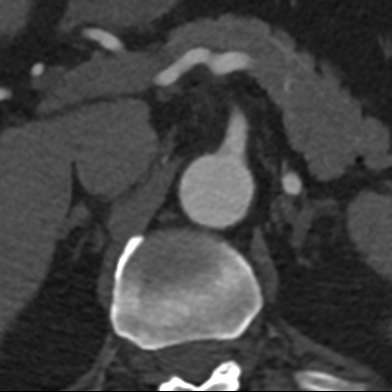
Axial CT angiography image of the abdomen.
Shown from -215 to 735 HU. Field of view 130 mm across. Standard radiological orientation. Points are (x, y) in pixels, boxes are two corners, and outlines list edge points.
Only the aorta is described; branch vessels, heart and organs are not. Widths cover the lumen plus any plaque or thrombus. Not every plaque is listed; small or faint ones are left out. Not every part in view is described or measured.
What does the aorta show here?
Abdominal aorta (180, 145)-(252, 227): wider than usual, 28 x 24 mm. Contrast-filled lumen: about 310 HU.